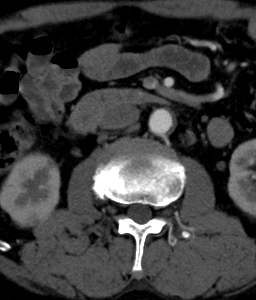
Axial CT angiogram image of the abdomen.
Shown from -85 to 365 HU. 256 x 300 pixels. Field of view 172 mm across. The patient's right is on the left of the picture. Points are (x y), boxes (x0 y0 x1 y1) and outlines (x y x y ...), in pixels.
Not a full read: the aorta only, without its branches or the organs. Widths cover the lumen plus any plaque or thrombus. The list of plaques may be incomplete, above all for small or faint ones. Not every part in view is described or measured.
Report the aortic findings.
[{"segment": "abdominal aorta", "location": "outline (157 109 166 109 174 114 176 123 171 131 164 134 157 134 150 128 150 118)", "finding": "no aneurysm, dissection or stenosis", "size": "measuring 19 by 17 mm", "contrast-filled lumen": "outline (157 109 164 109 171 117 171 125 164 134 157 134 150 128 150 118), near 230 HU", "non-calcified plaque or thrombus": "(174 121), along the left wall"}]